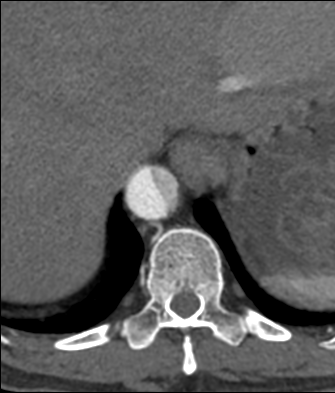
CT angiography of the chest, axial slice.
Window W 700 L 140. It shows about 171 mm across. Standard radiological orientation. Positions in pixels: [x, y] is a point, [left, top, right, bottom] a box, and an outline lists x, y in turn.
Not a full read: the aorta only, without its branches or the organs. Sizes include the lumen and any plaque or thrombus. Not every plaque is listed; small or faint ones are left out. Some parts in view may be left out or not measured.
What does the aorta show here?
Descending aorta: [126, 165, 176, 219]
- finding: dissection
- size: 29 x 26 mm
- true lumen: outline [154, 166, 165, 169, 176, 181, 176, 203, 172, 209, 168, 208, 155, 183, 152, 174], along the left anterior wall, near 230 HU
- false lumen: [143, 197], on the right posterior side, near 380 HU